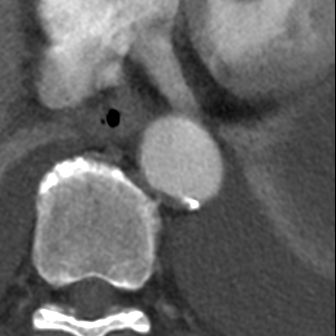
Transverse CT angiography image through the chest.
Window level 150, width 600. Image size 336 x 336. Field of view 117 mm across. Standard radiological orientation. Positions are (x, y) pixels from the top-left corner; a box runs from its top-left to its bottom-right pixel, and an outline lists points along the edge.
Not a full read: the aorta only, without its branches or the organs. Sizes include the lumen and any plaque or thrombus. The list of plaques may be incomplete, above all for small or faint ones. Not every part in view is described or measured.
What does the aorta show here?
[{"segment": "descending aorta", "location": "(140, 112)-(226, 207)", "finding": "not aneurysmal, dissected or narrowed", "size": "short axis about 30 mm (oblique cut)", "non-calcified plaque or thrombus": "outline (151, 187) (179, 198) (182, 206) (169, 205) (158, 199) (150, 191), on the right posterior side", "wall calcification": "(194, 204), on the posterior side"}]